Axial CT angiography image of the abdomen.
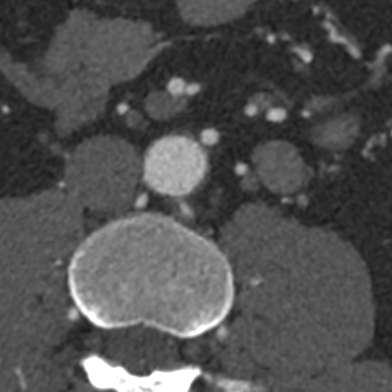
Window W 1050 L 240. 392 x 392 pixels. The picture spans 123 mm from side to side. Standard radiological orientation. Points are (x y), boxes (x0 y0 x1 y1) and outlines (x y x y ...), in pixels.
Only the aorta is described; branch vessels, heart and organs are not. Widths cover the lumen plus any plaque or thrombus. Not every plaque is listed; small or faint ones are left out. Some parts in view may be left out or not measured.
FINDINGS
Abdominal aorta outline (166 137 185 137 204 154 202 176 187 193 162 193 145 180 145 158): no aneurysm, dissection or stenosis, diameter about 19 mm.
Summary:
No aneurysm, dissection or stenosis here.